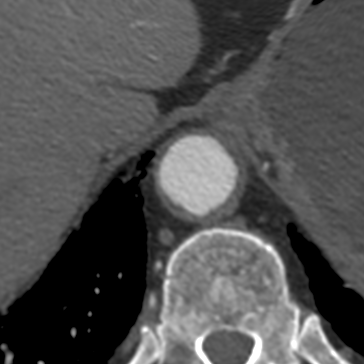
Axial CT angiogram image of the aorta.
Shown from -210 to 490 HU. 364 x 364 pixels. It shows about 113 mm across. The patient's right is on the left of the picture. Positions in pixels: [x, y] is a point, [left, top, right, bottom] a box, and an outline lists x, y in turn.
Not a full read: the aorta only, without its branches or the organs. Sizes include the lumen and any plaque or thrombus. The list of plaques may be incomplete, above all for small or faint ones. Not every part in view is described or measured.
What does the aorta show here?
[{"segment": "aorta", "location": "outline [188, 131, 220, 134, 237, 149, 244, 162, 242, 194, 226, 212, 213, 219, 181, 217, 163, 201, 157, 188, 159, 155, 174, 138]", "finding": "no aneurysm, dissection or stenosis", "size": "diameter about 28 mm", "contrast-filled lumen": "outline [187, 136, 215, 140, 235, 166, 233, 188, 224, 201, 205, 214, 187, 210, 161, 186, 159, 170, 163, 158]", "non-calcified wall material": "outline [166, 194, 194, 213, 195, 218, 174, 212, 163, 201], on the right posterior side; outline [202, 131, 213, 131, 226, 138, 244, 162, 242, 194, 226, 212, 213, 219, 204, 216, 224, 202, 234, 188, 236, 166, 215, 139, 202, 137], on the left side"}]